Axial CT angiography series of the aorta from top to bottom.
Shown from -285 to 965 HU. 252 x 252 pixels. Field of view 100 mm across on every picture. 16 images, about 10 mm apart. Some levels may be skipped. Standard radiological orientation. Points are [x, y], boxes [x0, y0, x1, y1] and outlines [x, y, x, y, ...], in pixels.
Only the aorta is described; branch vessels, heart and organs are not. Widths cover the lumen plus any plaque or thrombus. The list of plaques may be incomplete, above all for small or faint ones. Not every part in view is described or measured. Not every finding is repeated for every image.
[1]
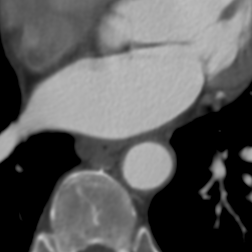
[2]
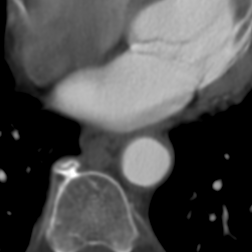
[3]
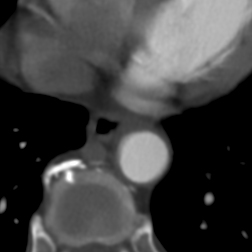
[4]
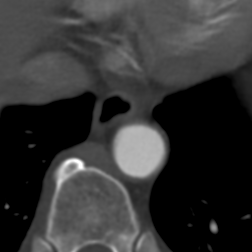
Image 4. Descending aorta [113, 124, 165, 177]: no aneurysm, dissection or stenosis, measuring 22 by 21 mm.
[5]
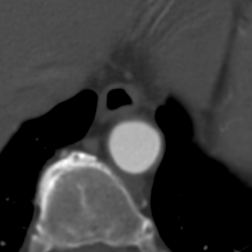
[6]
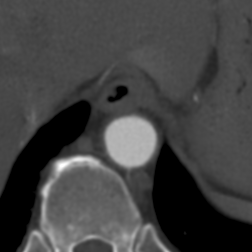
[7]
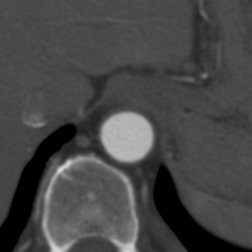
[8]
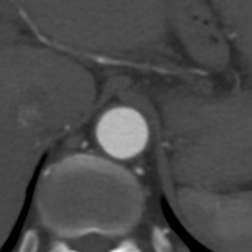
Image 7. Aorta [100, 111, 153, 162]: single lumen, without aneurysm or stenosis, measuring 22 by 21 mm.
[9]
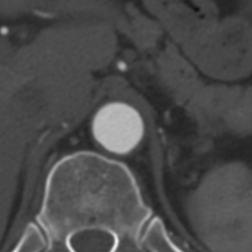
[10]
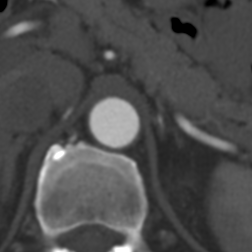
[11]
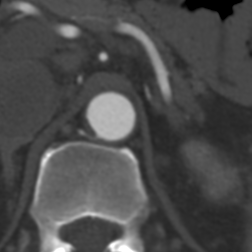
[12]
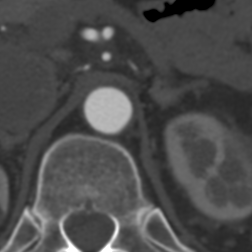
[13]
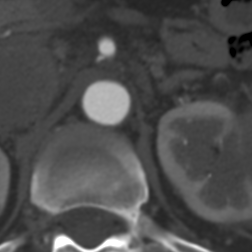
Image 12. Aorta [83, 87, 131, 133]: single lumen, without aneurysm or stenosis, about 19 mm across.
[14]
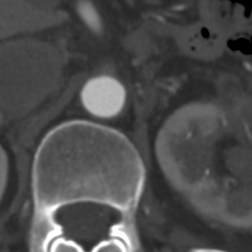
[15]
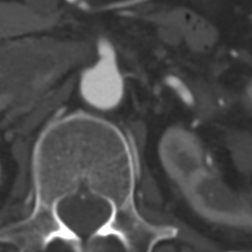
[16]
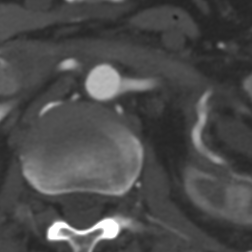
Image 15. Abdominal aorta [80, 64, 122, 108]: not aneurysmal, dissected or narrowed, 18 x 17 mm.
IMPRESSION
No aneurysm, dissection or stenosis on these images.